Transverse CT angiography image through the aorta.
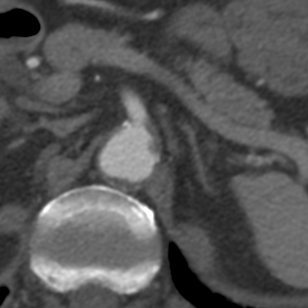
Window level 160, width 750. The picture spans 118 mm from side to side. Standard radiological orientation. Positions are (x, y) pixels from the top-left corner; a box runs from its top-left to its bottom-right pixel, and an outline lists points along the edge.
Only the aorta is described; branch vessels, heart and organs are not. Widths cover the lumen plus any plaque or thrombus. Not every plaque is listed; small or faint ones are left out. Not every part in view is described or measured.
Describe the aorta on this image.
[{"segment": "aorta", "location": "(99, 122)-(159, 179)", "finding": "no aneurysm, dissection or stenosis", "size": "short axis about 20 mm (oblique cut)", "contrast-filled lumen": "about 280 HU", "non-calcified plaque or thrombus": "outline (145, 122) (150, 122) (158, 134) (158, 152) (150, 151) (153, 138) (146, 130), along the left anterior wall"}]